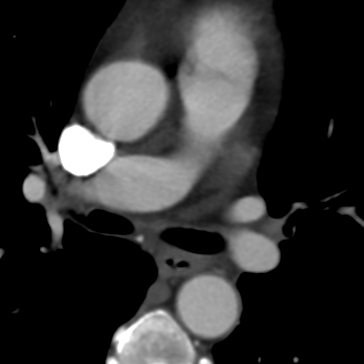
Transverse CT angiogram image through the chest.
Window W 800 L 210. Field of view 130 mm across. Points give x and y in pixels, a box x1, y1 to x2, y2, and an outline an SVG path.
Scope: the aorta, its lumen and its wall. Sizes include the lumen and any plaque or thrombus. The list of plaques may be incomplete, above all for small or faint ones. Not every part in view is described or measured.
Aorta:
Ascending aorta outline M120 61H138L156 69L162 75L167 90L164 108L156 120L133 139H108L86 111V90L91 79L99 71Z: not aneurysmal, dissected or narrowed, measuring 30 by 27 mm.
Descending thoracic aorta outline M200 276L223 279L235 295V319L219 335H199L191 331L178 310L180 292L192 279Z: not aneurysmal, dissected or narrowed, measuring 22 by 21 mm.
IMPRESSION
No aneurysm, dissection or stenosis here.